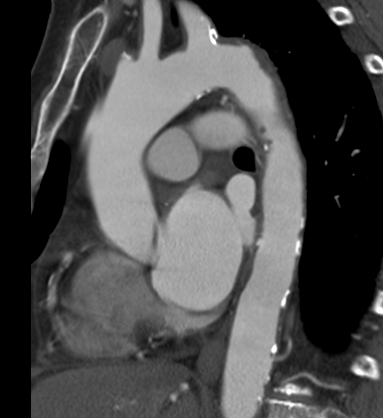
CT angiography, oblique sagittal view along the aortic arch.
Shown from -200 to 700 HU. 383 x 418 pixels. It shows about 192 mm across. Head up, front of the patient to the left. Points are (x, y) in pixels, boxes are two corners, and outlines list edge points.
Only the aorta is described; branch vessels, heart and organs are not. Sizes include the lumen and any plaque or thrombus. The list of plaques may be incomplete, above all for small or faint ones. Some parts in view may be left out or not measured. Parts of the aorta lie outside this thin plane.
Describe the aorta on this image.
Aorta from the ascending part to the diaphragm (83, 26)-(303, 417): borderline in width in the ascending part, below aneurysm size; no dissection or stenosis, up to about 36 mm wide on this picture. Wall calcification: (198, 96); (213, 41); (274, 349); (283, 302); (297, 245).